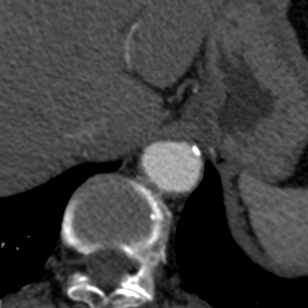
CT angiogram of the aorta, axial slice.
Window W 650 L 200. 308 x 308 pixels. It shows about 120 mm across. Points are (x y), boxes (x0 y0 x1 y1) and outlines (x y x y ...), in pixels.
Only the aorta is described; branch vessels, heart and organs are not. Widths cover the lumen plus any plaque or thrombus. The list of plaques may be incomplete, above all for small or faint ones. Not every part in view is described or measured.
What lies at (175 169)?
Patent lumen of the aorta.
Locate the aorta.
Outline (159 141 187 141 199 148 198 177 187 190 161 190 145 172 143 154 152 143).
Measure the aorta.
Measuring 23 by 20 mm.
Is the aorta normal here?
Single lumen, without aneurysm or stenosis.
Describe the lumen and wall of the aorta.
Patent lumen: about 300 HU. Calcified plaque: (195 149), on the left anterior side.